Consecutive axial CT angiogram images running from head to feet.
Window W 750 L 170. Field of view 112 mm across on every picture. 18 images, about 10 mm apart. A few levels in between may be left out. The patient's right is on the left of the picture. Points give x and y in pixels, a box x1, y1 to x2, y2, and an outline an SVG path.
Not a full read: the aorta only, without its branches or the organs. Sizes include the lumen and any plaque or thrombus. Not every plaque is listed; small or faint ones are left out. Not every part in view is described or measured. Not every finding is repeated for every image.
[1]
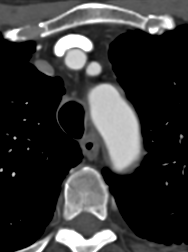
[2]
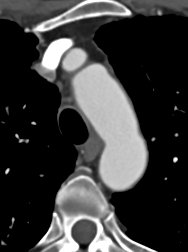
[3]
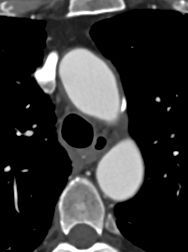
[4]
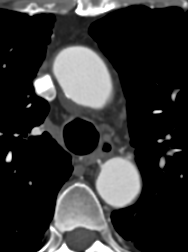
Image 1. Aortic arch outline M100 85L112 86L127 104L137 122L138 154L128 165L122 168H115L107 161L105 141L91 116L90 93L96 86Z: no aneurysm, dissection or stenosis, cut lengthwise, about 22 mm wide. Non-calcified plaque or thrombus: (x=108, y=157).
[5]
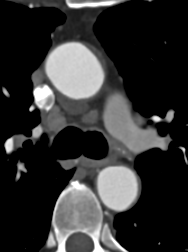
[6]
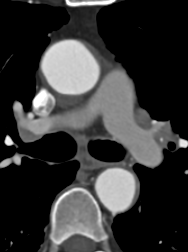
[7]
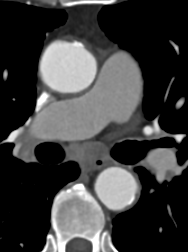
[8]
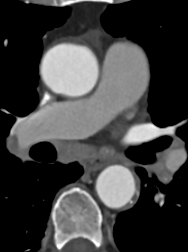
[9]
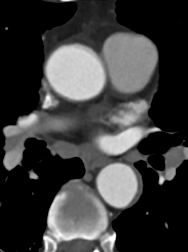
Image 6. Ascending aorta outline M64 40L79 42L91 54L99 69V74L94 84L81 93H61L57 91L48 82L41 68L42 60L48 49L55 43Z: single lumen, without aneurysm or stenosis, diameter about 33 mm. Descending thoracic aorta outline M112 168H120L127 171L137 183L136 198L120 211H111L101 201L96 192L98 177L106 170Z: not aneurysmal, dissected or narrowed, diameter about 25 mm.
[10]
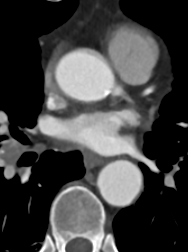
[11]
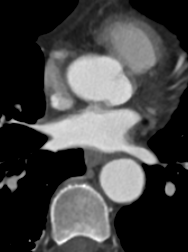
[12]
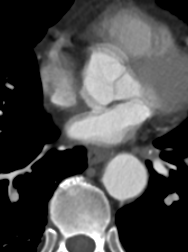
Image 10. Proximal ascending aorta outline M78 50L90 51L94 55H99L108 65L113 75V91L106 97L96 100H80L67 94L59 86L56 78L58 64L66 55Z: single lumen, without aneurysm or stenosis, about 33 mm across. Calcified plaque: (x=106, y=92), on the left posterior side. Descending thoracic aorta outline M119 160L130 162L138 169L140 174L138 192L127 204L123 205L110 203L102 195L98 186V178L102 170L112 162Z: no aneurysm, dissection or stenosis, diameter about 26 mm.
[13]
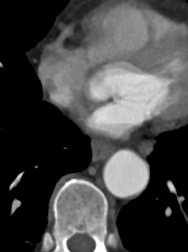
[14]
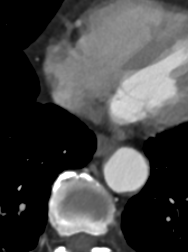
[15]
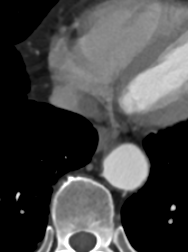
Image 13. Descending thoracic aorta outline M119 151H130L145 164L147 169L145 185L139 191L125 196L114 194L107 187L104 179V170L107 163Z: not aneurysmal, dissected or narrowed, diameter about 27 mm.
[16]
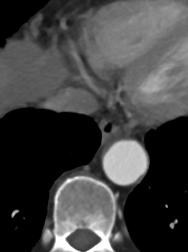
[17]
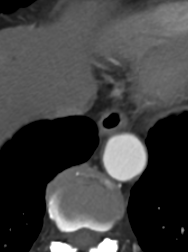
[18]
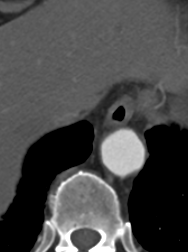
Image 18. Aorta outline M120 130H130L144 148L141 165L125 174L114 173L105 165L102 157L103 142L111 134Z: single lumen, without aneurysm or stenosis, measuring 27 by 26 mm.
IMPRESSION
No aneurysm, dissection or stenosis on these images. Atherosclerosis, with calcified plaque and non-calcified plaque or thrombus.